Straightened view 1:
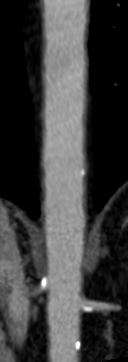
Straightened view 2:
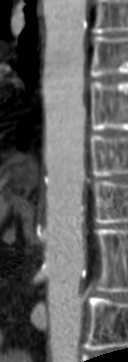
CT angiography: the aorta straightened along its center line, two perpendicular views.
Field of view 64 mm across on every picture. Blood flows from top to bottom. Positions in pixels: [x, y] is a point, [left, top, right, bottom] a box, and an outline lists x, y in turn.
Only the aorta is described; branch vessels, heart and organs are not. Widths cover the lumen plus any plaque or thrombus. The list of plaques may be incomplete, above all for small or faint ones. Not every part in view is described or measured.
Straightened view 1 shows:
Aorta from the descending thoracic part to the abdominal part outline [44, 0, 85, 0, 81, 114, 81, 151, 85, 167, 81, 176, 84, 231, 77, 294, 79, 304, 89, 306, 79, 307, 76, 315, 79, 340, 76, 361, 50, 361, 51, 291, 40, 281, 49, 272, 43, 173, 47, 130]: no aneurysm, dissection or stenosis, greatest width here about 20 mm. Calcified plaque: [43, 282]; [77, 345]; [86, 307].
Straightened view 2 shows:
Aorta from the descending thoracic part to the abdominal part outline [43, 0, 85, 0, 87, 21, 81, 43, 84, 176, 80, 229, 85, 273, 77, 290, 82, 300, 77, 361, 53, 361, 50, 280, 41, 269, 47, 246, 41, 233, 47, 225, 36, 226, 48, 214]: no aneurysm, dissection or stenosis, up to about 20 mm wide on this picture. Calcified plaque: [44, 266]; [83, 273]; [84, 24].
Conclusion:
No aneurysm, dissection or stenosis here. Atherosclerosis, with calcified plaque.